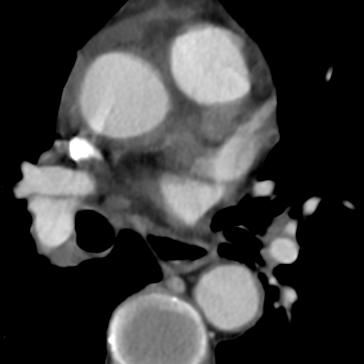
CT angiography of the chest, axial slice.
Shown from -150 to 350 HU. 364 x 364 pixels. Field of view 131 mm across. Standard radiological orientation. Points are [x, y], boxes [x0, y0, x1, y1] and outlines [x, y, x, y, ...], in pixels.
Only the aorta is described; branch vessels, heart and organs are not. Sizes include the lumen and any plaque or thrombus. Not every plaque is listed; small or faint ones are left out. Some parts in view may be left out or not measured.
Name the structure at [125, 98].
Patent lumen of the proximal ascending aorta.
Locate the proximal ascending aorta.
[83, 56, 168, 139].
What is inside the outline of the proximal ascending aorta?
Patent lumen: about 220 HU.
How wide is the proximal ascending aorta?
33 x 30 mm.
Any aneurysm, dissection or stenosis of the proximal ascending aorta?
No aneurysm, dissection or stenosis.
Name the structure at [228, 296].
Patent lumen of the descending aorta.
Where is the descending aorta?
[195, 263, 263, 330].
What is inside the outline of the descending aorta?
Patent lumen: outline [227, 266, 238, 266, 248, 273, 257, 298, 253, 315, 228, 329, 216, 325, 197, 299, 200, 280, 216, 268], about 210 HU. Non-calcified wall material: [259, 289], on the left side.
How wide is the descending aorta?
25 x 24 mm.
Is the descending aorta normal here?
Single lumen, without aneurysm or stenosis.